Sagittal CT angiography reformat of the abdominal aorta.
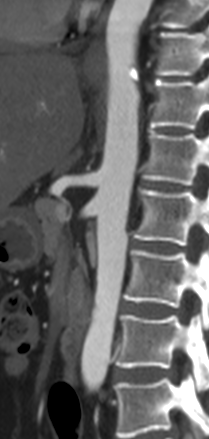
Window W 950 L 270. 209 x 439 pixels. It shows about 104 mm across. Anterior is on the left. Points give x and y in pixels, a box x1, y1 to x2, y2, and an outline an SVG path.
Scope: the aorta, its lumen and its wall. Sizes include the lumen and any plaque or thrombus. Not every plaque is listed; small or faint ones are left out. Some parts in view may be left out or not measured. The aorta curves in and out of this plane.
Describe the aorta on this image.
Aorta from the descending thoracic part to the abdominal part: outline M115 0H152L135 43L138 154L124 226L127 244L122 284L106 372L99 386L89 389L81 358L99 266L97 218L92 208L98 190L95 173L104 157L107 23Z
- finding: single lumen, without aneurysm or stenosis
- size: greatest width here about 18 mm
- calcified plaque: (x=134, y=74)